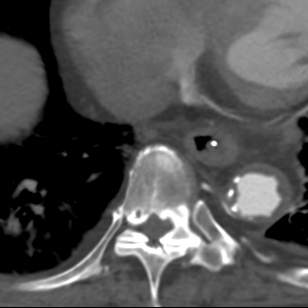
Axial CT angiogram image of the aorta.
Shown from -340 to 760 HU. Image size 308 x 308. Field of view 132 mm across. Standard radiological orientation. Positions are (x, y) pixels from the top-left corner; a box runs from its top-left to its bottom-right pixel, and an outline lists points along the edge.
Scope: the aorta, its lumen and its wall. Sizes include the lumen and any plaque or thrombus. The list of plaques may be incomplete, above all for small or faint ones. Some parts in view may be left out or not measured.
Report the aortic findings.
Aorta (227, 164)-(288, 224): single lumen, without aneurysm or stenosis, measuring 27 by 26 mm. Contrast-filled lumen: outline (245, 174) (262, 174) (276, 179) (276, 193) (280, 199) (269, 215) (258, 213) (249, 218) (239, 213) (235, 203) (237, 183). Non-calcified plaque or thrombus: (282, 190), on the left side. Wall calcification: (230, 193), along the right wall; (234, 208), on the right posterior side; (237, 180), on the right anterior side.